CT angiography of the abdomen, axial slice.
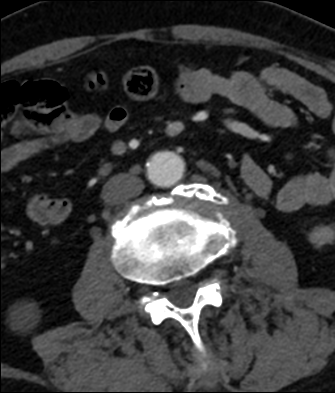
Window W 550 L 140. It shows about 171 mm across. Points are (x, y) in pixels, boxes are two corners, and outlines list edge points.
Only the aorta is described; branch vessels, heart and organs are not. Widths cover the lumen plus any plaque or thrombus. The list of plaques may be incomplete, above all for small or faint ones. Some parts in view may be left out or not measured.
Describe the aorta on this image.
Abdominal aorta (148, 152)-(182, 185): not aneurysmal, dissected or narrowed, diameter about 18 mm.